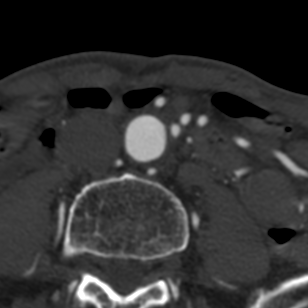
Axial CT angiography image of the abdomen.
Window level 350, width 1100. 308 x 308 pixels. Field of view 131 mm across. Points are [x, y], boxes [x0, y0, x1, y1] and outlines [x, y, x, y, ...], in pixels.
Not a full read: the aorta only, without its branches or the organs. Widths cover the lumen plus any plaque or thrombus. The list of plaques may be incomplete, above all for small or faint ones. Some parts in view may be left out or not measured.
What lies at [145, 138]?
Contrast-filled lumen of the abdominal aorta.
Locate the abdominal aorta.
Outline [141, 115, 157, 118, 165, 128, 165, 147, 162, 153, 148, 161, 134, 159, 125, 148, 127, 126].
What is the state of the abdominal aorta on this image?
Single lumen, without aneurysm or stenosis.
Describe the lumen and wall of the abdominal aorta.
Contrast-filled lumen: about 570 HU.
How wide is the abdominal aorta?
Measuring 20 by 18 mm.